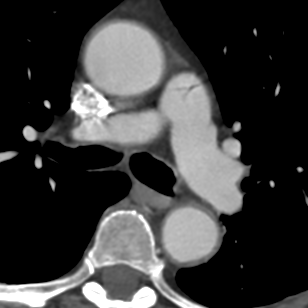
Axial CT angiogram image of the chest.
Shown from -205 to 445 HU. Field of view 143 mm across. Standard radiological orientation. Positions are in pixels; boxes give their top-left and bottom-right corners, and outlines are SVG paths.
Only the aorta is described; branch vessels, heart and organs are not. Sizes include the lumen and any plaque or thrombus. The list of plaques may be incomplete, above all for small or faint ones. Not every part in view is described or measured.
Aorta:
Ascending aorta outline M116 23H129L145 30L154 39L161 53V71L157 81L148 89L138 93L119 94L107 91L94 82L87 70V49L90 42L100 30Z: not aneurysmal, dissected or narrowed, diameter about 34 mm.
Descending aorta outline M180 208H193L206 214L216 229L212 248L206 254L186 261L174 258L165 248L164 242L167 218Z: no aneurysm, dissection or stenosis, diameter about 25 mm.
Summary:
No aneurysm, dissection or stenosis here.